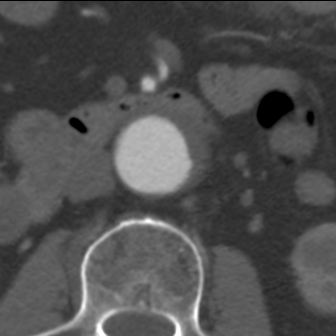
Axial CT angiography image of the abdomen.
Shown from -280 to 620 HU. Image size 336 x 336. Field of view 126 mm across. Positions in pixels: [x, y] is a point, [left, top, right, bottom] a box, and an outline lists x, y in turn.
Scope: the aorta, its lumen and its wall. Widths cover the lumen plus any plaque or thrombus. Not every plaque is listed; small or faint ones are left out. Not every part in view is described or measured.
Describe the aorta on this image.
Abdominal aorta [115, 103, 207, 193]: aneurysm, 36 x 34 mm. Lumen: [152, 156], along the right posterior wall, about 350 HU. Non-calcified plaque or thrombus: outline [152, 103, 173, 103, 188, 110, 200, 121, 207, 137, 207, 159, 200, 175, 189, 186, 178, 191, 176, 187, 188, 175, 192, 164, 185, 139, 178, 129, 164, 118, 152, 115, 135, 120, 125, 130, 122, 128, 136, 110], on the left anterior side, about 30 HU.